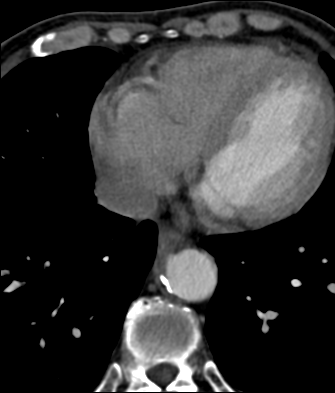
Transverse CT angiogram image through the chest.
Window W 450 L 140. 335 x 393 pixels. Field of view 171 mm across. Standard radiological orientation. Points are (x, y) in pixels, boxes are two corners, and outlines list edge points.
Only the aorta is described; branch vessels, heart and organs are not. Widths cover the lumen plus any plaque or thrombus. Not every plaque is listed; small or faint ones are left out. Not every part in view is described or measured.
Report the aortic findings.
Descending aorta (162, 250)-(216, 299): single lumen, without aneurysm or stenosis, diameter about 27 mm. Calcified plaque: (164, 280), along the right wall.